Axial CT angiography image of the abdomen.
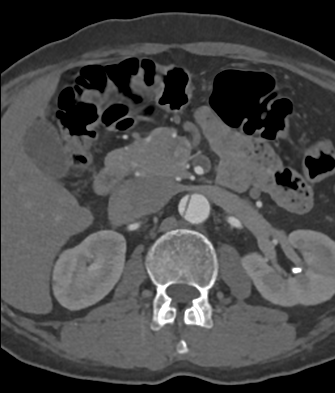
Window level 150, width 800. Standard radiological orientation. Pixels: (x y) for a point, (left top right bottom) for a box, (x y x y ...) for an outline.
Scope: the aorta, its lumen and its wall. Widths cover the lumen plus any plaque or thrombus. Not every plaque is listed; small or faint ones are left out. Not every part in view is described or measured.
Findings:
Abdominal aorta (178 191 210 223): dissection, with two lumens. True lumen: outline (187 194 190 195 190 199 188 211 184 218 178 211 178 205 181 199), on the right side, near 250 HU. False lumen: (199 209), near 300 HU.
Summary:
Dissection of the abdominal aorta.